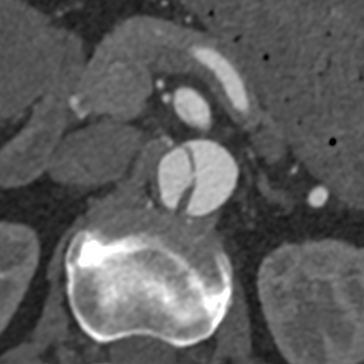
CT angiogram of the abdomen, axial slice.
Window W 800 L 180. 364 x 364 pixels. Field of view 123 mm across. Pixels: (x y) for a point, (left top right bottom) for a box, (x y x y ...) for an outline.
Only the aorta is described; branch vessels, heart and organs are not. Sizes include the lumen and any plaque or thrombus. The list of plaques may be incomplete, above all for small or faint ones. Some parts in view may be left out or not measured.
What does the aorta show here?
[{"segment": "abdominal aorta", "location": "(159 139 237 216)", "finding": "dissection", "size": "diameter about 26 mm", "true lumen": "outline (175 147 183 147 184 152 177 158 171 173 187 175 190 185 181 192 175 207 169 208 161 200 159 163), along the right wall, near 340 HU", "false lumen": "outline (197 139 206 139 222 147 237 168 235 186 229 196 217 208 201 216 186 211 196 186 194 178 198 175 176 173 178 158 183 153 192 162), along the left wall, near 370 HU"}]